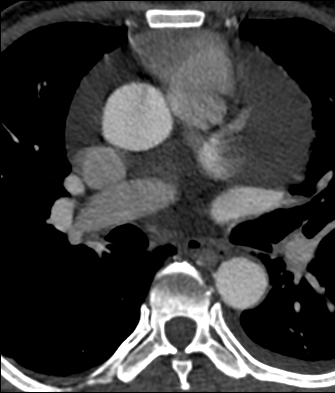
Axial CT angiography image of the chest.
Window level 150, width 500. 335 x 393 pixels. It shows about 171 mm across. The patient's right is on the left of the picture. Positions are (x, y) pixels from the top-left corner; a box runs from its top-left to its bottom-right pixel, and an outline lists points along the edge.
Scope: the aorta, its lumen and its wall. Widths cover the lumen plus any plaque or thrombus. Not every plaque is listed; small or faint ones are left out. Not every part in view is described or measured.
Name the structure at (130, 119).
Patent lumen of the proximal ascending aorta.
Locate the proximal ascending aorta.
(102, 84)-(171, 150).
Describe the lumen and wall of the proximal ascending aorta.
Patent lumen: near 220 HU.
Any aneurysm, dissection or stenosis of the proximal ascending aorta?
Borderline in width, below aneurysm size; no dissection or stenosis.
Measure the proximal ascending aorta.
36 x 34 mm.
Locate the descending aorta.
(215, 255)-(268, 308).
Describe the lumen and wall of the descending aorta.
Patent lumen: near 230 HU.
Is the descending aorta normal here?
Not aneurysmal, dissected or narrowed.
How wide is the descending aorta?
27 x 26 mm.